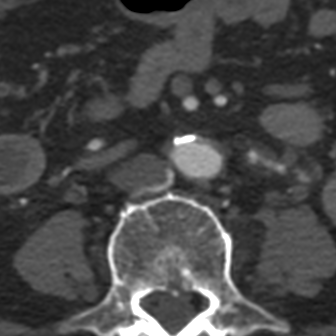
Transverse CT angiogram image through the abdomen.
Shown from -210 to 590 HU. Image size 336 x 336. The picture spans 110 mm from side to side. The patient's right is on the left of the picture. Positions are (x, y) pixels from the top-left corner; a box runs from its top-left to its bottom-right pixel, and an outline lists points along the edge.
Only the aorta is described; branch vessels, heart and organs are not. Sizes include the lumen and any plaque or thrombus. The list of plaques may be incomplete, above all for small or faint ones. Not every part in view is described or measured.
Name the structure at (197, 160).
Lumen of the abdominal aorta.
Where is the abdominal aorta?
Outline (178, 135) (197, 135) (220, 156) (218, 168) (211, 175) (185, 173) (174, 160) (174, 139).
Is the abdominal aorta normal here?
Not aneurysmal, dissected or narrowed.
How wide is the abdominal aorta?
Short axis about 12 mm, close to where it divides.
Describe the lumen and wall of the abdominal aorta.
Lumen: about 300 HU. Wall calcification: (188, 138), along the right anterior wall.